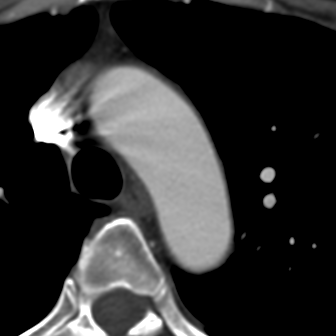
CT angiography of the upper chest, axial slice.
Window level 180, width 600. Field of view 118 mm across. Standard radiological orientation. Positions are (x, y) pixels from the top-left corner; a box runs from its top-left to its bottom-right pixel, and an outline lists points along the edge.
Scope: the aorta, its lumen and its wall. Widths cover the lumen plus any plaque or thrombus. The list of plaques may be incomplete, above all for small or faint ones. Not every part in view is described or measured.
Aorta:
Aortic arch outline (114, 68) (138, 68) (169, 87) (192, 110) (206, 134) (221, 173) (229, 214) (229, 242) (221, 258) (207, 268) (190, 268) (178, 260) (165, 239) (146, 183) (128, 160) (96, 130) (96, 120) (90, 114) (92, 93) (96, 82): unremarkable, seen along its length, about 28 mm in width.
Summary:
Normal aorta here.